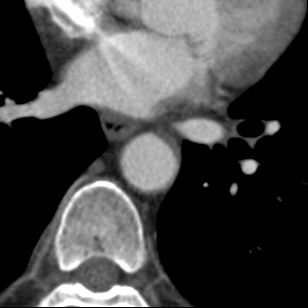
Axial CT angiogram image of the chest.
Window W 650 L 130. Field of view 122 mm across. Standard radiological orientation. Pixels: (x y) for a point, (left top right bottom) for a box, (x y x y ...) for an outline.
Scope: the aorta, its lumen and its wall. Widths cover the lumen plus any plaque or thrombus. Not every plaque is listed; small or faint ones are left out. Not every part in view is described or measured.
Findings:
Descending aorta (122 131 179 189): no aneurysm, dissection or stenosis, measuring 24 by 23 mm. Contrast-filled lumen: outline (146 134 160 139 174 158 170 177 161 186 151 189 137 186 126 175 126 165 122 163 126 149). Non-calcified plaque or thrombus: (134 136), on the right anterior side; (171 144), on the left anterior side.
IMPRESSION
No aneurysm, dissection or stenosis here. Atherosclerosis, with non-calcified plaque or thrombus.